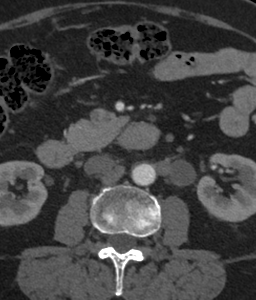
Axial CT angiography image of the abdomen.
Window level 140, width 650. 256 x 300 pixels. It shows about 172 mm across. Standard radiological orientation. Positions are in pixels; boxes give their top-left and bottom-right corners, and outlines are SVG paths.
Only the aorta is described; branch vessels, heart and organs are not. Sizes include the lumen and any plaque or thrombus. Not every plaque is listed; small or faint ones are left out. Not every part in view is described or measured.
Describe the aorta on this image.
Abdominal aorta x1=132 y1=164 x2=154 y2=184: single lumen, without aneurysm or stenosis, diameter about 15 mm.